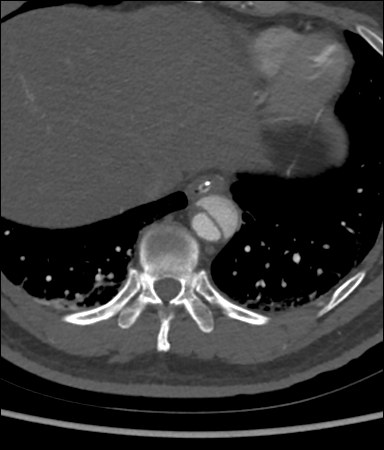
Axial CT angiogram image of the chest.
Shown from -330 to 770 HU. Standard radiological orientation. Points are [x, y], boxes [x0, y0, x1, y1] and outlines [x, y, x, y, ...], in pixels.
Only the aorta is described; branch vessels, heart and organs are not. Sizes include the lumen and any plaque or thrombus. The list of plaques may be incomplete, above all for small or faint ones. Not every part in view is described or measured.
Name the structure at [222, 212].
False lumen of the descending aorta.
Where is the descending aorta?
[189, 197, 236, 239].
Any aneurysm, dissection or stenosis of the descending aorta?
Dissected, with a true and a false lumen.
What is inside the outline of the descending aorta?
True lumen: outline [198, 213, 204, 213, 216, 226, 219, 232, 218, 239, 206, 239, 200, 236, 192, 227, 192, 219], along the right posterior wall, near 410 HU. False lumen: outline [205, 197, 222, 198, 233, 207, 236, 213, 236, 225, 228, 236, 224, 235, 216, 219, 204, 207, 197, 204, 199, 200], along the left anterior wall, near 340 HU. Non-calcified plaque or thrombus: outline [192, 207, 198, 207, 201, 212, 198, 212, 190, 220, 189, 210], on the right side.